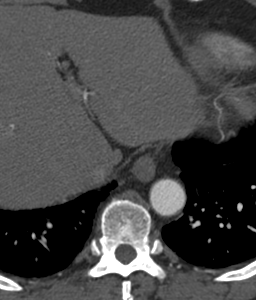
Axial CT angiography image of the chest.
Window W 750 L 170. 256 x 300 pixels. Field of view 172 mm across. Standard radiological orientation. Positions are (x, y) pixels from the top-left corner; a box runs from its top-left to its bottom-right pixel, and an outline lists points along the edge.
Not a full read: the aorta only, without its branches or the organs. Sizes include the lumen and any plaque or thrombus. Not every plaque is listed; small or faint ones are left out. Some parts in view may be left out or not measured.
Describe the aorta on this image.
Descending aorta: (151, 181)-(183, 213)
- finding: not aneurysmal, dissected or narrowed
- size: 22 x 22 mm